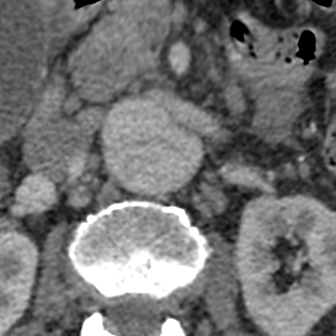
Transverse CT angiogram image through the aorta.
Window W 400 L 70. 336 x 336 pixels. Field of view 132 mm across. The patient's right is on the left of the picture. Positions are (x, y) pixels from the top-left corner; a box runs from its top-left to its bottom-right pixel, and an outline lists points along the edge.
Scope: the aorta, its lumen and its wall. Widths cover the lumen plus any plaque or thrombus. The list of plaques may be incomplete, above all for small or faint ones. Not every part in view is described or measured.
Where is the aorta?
Outline (136, 99) (158, 101) (163, 110) (177, 120) (178, 127) (186, 135) (199, 141) (201, 157) (178, 187) (165, 192) (132, 190) (108, 168) (103, 139) (106, 117) (117, 104).
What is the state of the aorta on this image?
Dissected, with a true and a false lumen.
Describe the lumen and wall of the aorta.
True lumen: outline (136, 99) (155, 101) (163, 108) (170, 118) (168, 127) (177, 127) (199, 141) (201, 157) (196, 161) (171, 137) (158, 134) (145, 138) (142, 132) (132, 146) (125, 143) (124, 149) (110, 153) (103, 139) (106, 117) (117, 104), along the anterior wall, about 120 HU. False lumen: outline (154, 138) (158, 138) (160, 144) (171, 138) (174, 142) (168, 147) (176, 152) (183, 150) (197, 164) (192, 166) (193, 170) (185, 180) (174, 181) (180, 184) (178, 187) (173, 185) (165, 192) (144, 192) (142, 188) (132, 190) (108, 168) (106, 156) (134, 145) (146, 145), on the posterior side, about 120 HU.
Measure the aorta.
Short axis about 33 mm (oblique cut).